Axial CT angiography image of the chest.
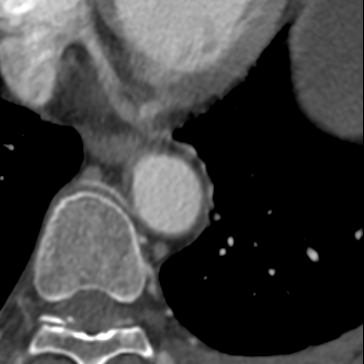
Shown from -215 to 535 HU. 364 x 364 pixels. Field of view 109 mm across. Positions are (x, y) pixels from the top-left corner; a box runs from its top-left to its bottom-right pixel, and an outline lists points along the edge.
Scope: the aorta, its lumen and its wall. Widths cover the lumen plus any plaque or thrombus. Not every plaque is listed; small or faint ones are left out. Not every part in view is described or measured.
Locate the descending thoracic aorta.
(129, 154)-(211, 236).
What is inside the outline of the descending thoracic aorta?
Patent lumen: (166, 194). Non-calcified plaque or thrombus: outline (184, 156) (192, 158) (211, 182) (211, 208) (198, 225) (193, 222) (201, 205) (201, 193) (194, 172) (182, 160), on the left side.
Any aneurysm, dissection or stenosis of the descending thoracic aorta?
Single lumen, without aneurysm or stenosis.
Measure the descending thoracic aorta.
Measuring 26 by 25 mm.